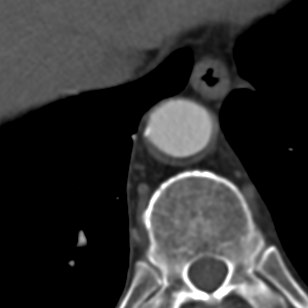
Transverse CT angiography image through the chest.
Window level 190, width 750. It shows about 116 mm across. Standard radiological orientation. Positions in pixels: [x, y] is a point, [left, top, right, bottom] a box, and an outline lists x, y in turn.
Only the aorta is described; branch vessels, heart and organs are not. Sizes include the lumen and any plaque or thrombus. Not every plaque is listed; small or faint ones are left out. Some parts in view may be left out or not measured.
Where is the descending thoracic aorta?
Outline [170, 101, 193, 102, 208, 114, 211, 130, 201, 149, 187, 155, 172, 155, 145, 135, 147, 115].
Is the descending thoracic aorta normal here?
Single lumen, without aneurysm or stenosis.
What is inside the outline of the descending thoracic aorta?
Contrast-filled lumen: near 300 HU. Calcified plaque: [148, 131], along the right wall.
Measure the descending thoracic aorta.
Measuring 25 by 21 mm.